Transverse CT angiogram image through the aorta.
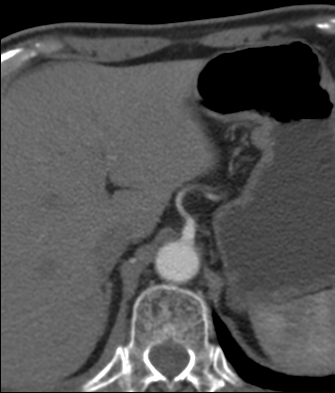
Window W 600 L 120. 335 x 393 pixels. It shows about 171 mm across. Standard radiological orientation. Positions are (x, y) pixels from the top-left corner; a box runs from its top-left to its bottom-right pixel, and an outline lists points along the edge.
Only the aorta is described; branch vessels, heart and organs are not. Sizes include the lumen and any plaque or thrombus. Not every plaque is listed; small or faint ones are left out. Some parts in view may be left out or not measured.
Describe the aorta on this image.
Aorta (156, 237)-(198, 281): no aneurysm, dissection or stenosis, diameter about 22 mm.